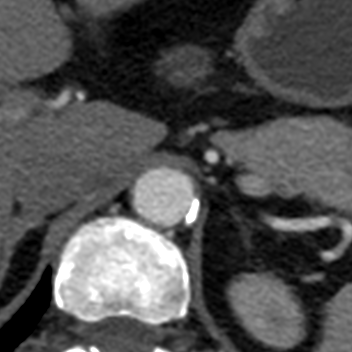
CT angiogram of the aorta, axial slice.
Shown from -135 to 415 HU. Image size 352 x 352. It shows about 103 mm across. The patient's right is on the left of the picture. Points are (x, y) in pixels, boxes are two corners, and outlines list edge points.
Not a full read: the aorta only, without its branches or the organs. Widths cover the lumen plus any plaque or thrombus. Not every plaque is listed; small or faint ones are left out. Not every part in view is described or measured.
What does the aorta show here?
Aorta: (135, 169)-(199, 223)
- finding: no aneurysm, dissection or stenosis
- size: about 16 mm wide, cut at a slant
- lumen: about 250 HU
- calcified plaque: (190, 217), along the left posterior wall